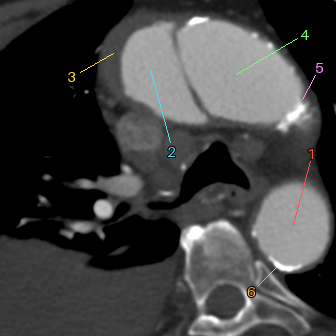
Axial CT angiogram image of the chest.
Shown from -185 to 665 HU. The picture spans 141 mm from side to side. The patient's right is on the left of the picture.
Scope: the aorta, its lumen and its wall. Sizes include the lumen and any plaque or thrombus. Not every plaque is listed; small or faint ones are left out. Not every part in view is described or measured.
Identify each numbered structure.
1. Contrast-filled lumen of the descending thoracic aorta.
2. False lumen of the ascending aorta.
3. Non-calcified plaque or thrombus in the ascending aorta.
4. True lumen of the ascending aorta.
5. Calcified plaque in the ascending aorta.
6. Calcified plaque in the descending thoracic aorta.
Aneurysm with dissection of the ascending aorta. Mild dilatation of the descending thoracic aorta. Stanford type A dissection, since it involves the ascending aorta. Calcified plaque.